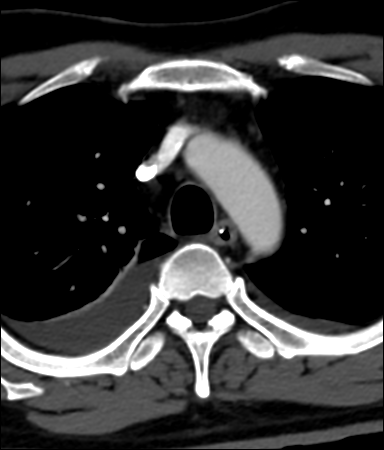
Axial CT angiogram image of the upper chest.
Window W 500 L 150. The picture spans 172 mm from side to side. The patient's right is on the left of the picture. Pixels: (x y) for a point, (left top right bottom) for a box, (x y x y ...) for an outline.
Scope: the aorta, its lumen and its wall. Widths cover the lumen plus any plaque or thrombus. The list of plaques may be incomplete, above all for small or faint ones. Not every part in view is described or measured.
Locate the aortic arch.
Outline (202 134 212 134 236 144 258 165 272 186 278 203 279 233 278 239 266 251 257 251 252 246 215 193 186 161 188 144).
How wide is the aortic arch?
Seen along its length, about 23 mm in width.
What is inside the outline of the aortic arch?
Lumen: near 240 HU.
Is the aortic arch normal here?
Normal.